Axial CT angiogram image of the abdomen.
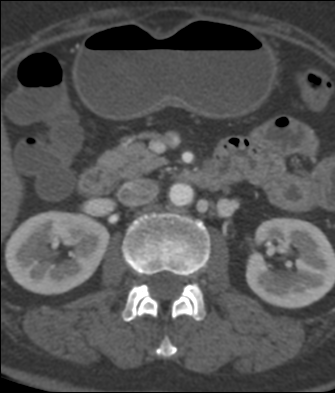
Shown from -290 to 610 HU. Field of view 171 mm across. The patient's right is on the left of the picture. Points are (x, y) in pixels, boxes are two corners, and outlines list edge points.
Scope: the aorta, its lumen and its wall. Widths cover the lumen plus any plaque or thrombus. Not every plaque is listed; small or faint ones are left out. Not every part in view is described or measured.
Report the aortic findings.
Abdominal aorta outline (176, 183) (185, 183) (192, 189) (192, 199) (188, 203) (176, 205) (170, 199) (170, 188): no aneurysm, dissection or stenosis, measuring 12 by 12 mm.